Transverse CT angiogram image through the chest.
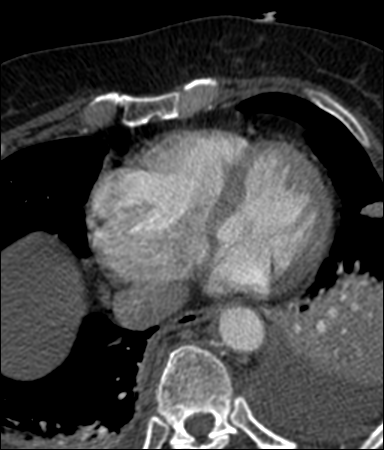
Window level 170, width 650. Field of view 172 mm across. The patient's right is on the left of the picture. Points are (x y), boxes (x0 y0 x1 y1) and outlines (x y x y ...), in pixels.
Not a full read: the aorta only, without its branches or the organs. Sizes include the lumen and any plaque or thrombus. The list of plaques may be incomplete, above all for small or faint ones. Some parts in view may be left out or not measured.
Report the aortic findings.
Descending thoracic aorta outline (232 308 249 309 261 321 263 336 256 348 240 350 216 341 216 320 223 311): no aneurysm, dissection or stenosis, 23 x 19 mm.